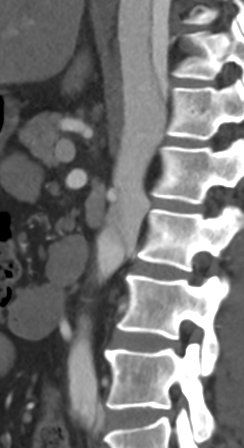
Sagittal CT angiography reformat of the abdominal aorta.
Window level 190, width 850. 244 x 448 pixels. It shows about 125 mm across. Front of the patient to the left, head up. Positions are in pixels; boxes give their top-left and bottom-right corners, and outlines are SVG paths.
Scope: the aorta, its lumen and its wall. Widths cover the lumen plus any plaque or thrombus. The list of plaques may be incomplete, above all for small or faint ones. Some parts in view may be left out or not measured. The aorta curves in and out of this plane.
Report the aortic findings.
Aorta from the descending thoracic part to the abdominal part outline M121 0H170L166 49L168 87L164 101L163 135L141 177L142 191L149 201V208L138 227L132 255L124 257L107 276H100L98 238L113 203L109 194L116 184L114 174L125 126L119 37Z: dissection, with two lumens, greatest width here about 24 mm. True lumen: (x=111, y=251); (x=159, y=30). False lumen: outline M121 0H150L146 51L150 75L164 105L163 135L141 177L149 208L142 216L131 256L126 255L117 225L119 212L111 209L120 189L115 186L114 174L125 126Z, near 260 HU.
Abdominal aorta x1=69 y1=338 x2=103 y2=422: dissected, though this cut is not the best view of it, cut off-center by this plane. False lumen: (x=99, y=413), about 240 HU.